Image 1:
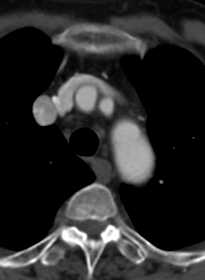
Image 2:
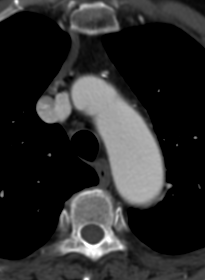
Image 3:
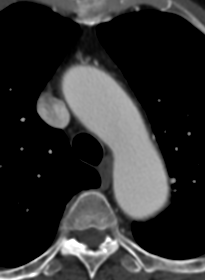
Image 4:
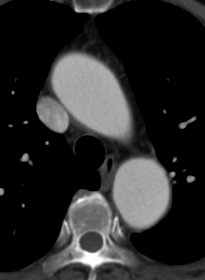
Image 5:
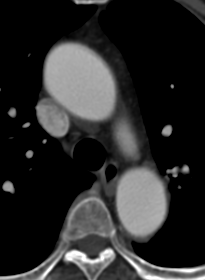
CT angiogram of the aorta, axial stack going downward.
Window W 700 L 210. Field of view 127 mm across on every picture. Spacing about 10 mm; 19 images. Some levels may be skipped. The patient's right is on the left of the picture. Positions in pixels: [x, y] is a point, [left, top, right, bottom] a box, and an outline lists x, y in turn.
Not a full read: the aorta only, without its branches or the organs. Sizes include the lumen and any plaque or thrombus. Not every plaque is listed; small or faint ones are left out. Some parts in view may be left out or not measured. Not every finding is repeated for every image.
Image 3. Aortic arch outline [77, 66, 96, 68, 113, 79, 131, 101, 142, 120, 150, 143, 154, 147, 162, 165, 166, 184, 165, 200, 157, 209, 149, 214, 133, 216, 120, 205, 114, 186, 115, 155, 113, 150, 79, 118, 66, 100, 63, 91, 64, 77, 72, 68]: not aneurysmal, dissected or narrowed, cut lengthwise, about 32 mm wide.
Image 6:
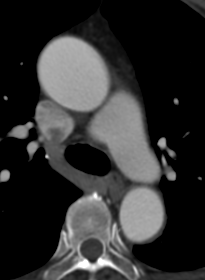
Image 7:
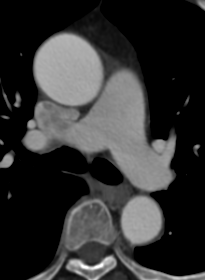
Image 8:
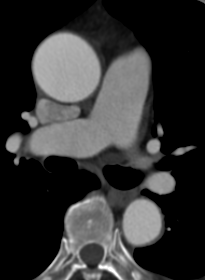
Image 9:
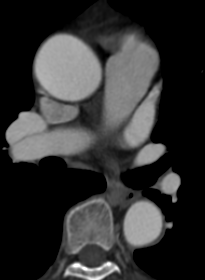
Image 7. Ascending aorta outline [63, 34, 74, 35, 85, 41, 95, 52, 100, 62, 101, 80, 99, 88, 90, 100, 80, 104, 66, 104, 55, 100, 41, 87, 36, 78, 35, 60, 41, 47, 51, 38]: mildly dilated, about 43 mm across. Descending thoracic aorta outline [137, 197, 145, 197, 150, 200, 156, 205, 160, 215, 159, 229, 151, 238, 142, 242, 133, 242, 125, 235, 122, 228, 123, 211]: single lumen, without aneurysm or stenosis, measuring 28 by 24 mm.
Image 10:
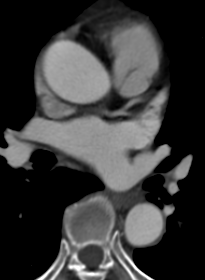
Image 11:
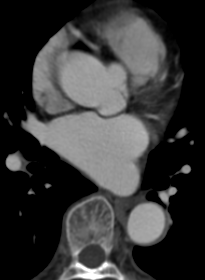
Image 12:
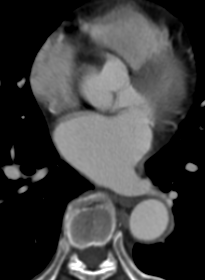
Image 11. Descending thoracic aorta outline [143, 204, 156, 205, 163, 214, 161, 232, 154, 239, 147, 242, 135, 241, 129, 234, 131, 213, 139, 205]: no aneurysm, dissection or stenosis, measuring 26 by 22 mm.
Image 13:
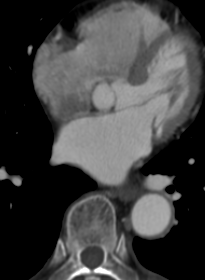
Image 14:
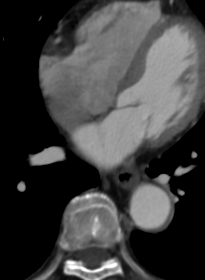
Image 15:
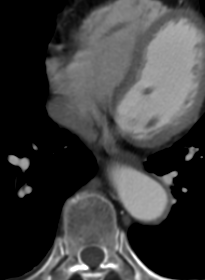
Image 14. Descending thoracic aorta outline [144, 186, 153, 186, 160, 189, 169, 201, 168, 214, 163, 222, 156, 227, 143, 227, 139, 225, 131, 214, 134, 193, 139, 187]: no aneurysm, dissection or stenosis, diameter about 26 mm.
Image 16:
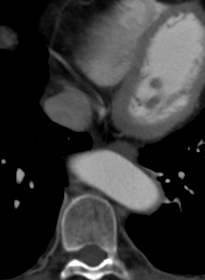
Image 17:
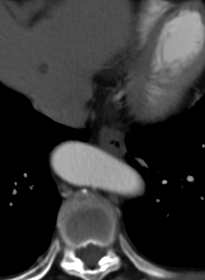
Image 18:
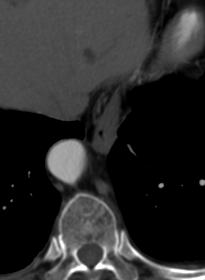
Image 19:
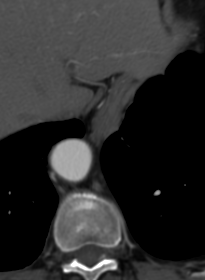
Image 18. Descending thoracic aorta outline [68, 141, 78, 143, 82, 149, 81, 168, 72, 182, 58, 177, 49, 167, 49, 156, 52, 149, 58, 144]: not aneurysmal, dissected or narrowed, measuring 26 by 21 mm.
Summary:
Mild dilatation of the ascending aorta and descending thoracic aorta, seen from images 4 to 8. No dissection or stenosis on these images.